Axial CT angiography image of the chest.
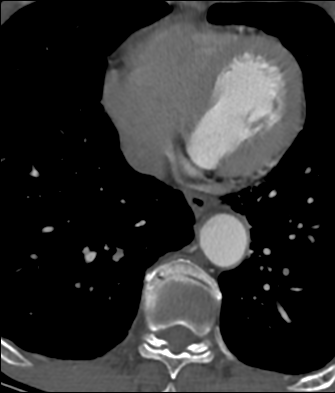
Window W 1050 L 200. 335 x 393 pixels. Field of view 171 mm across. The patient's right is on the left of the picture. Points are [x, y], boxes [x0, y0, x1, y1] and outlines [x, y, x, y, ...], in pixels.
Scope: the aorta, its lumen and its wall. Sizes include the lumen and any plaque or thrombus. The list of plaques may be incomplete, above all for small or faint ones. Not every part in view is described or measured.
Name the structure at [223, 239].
Contrast-filled lumen of the descending aorta.
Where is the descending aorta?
Outline [220, 215, 232, 216, 241, 224, 245, 233, 243, 253, 229, 265, 219, 265, 213, 262, 200, 245, 200, 232, 211, 219].
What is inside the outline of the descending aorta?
Contrast-filled lumen: about 400 HU.
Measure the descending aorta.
About 25 mm across.
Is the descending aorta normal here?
No aneurysm, dissection or stenosis.